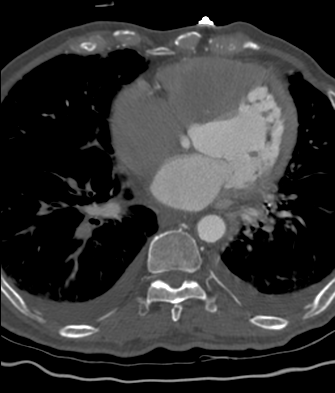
Axial CT angiography image of the chest.
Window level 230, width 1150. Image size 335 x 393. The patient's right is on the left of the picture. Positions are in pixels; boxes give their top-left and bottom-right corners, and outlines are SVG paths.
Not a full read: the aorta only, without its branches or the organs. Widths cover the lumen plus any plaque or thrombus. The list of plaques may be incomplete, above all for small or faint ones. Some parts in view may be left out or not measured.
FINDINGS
Descending aorta x1=197 y1=215 x2=226 y2=244: no aneurysm, dissection or stenosis.
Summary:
No aneurysm, dissection or stenosis here.